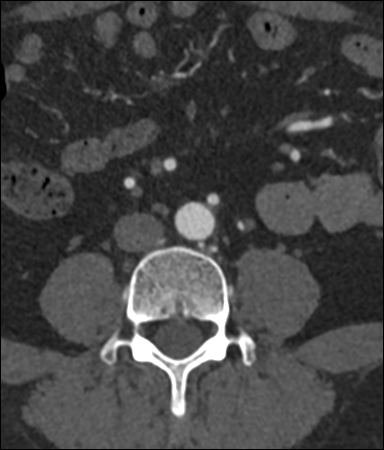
CT angiogram of the abdomen, axial slice.
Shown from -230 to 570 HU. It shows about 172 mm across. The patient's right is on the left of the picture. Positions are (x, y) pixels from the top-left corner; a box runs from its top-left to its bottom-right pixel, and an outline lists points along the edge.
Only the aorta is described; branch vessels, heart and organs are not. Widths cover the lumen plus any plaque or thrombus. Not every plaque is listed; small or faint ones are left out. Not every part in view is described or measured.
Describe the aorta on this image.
Abdominal aorta (176, 203)-(213, 239): single lumen, without aneurysm or stenosis, about 17 mm across.